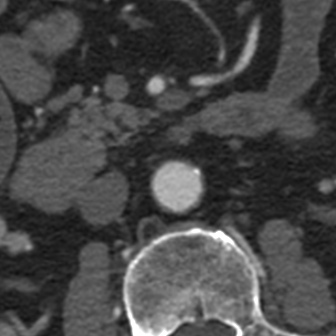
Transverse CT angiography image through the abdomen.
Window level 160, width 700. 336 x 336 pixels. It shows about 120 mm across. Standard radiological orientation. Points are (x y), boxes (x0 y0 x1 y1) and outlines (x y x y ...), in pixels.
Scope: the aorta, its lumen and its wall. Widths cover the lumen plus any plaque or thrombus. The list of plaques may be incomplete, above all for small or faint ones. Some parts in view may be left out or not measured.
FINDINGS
Abdominal aorta (154 161 207 214): not aneurysmal, dissected or narrowed, about 20 mm across. Contrast-filled lumen: outline (167 163 184 163 199 177 201 192 194 203 182 211 169 209 154 192 155 173), about 290 HU. Non-calcified plaque or thrombus: (200 201), along the left posterior wall. Calcified plaque: (196 171), on the left anterior side.
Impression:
No aneurysm, dissection or stenosis here. Atherosclerosis, with calcified and non-calcified wall material.